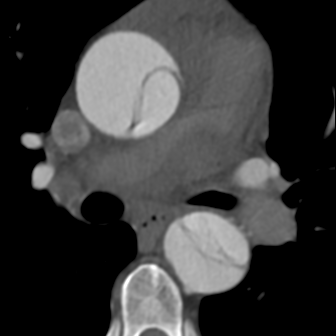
Axial CT angiogram image of the chest.
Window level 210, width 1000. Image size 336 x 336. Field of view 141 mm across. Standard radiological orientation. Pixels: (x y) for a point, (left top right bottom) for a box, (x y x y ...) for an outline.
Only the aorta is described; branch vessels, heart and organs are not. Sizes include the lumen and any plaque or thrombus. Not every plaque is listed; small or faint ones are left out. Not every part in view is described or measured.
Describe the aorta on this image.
Ascending aorta (78 32 179 136): dissected, with a true and a false lumen, diameter about 44 mm. True lumen: outline (173 63 176 69 168 71 176 80 179 91 176 107 150 133 132 136 130 133 134 129 137 131 146 123 138 123 132 113 137 89 145 85 154 67 169 67), along the left posterior wall. False lumen: outline (118 32 140 33 150 38 150 42 171 59 169 66 158 64 144 72 136 89 133 111 125 135 105 131 91 122 81 109 78 99 78 72 81 62 99 40 110 33), on the right anterior side, about 390 HU.
Descending aorta (165 212 247 291): dissection, 36 x 32 mm. True lumen: (213 235), along the left anterior wall, near 410 HU. False lumen: outline (172 228 182 230 201 254 231 261 243 272 241 276 225 289 190 291 165 255 165 235), along the right posterior wall, near 390 HU.
The ascending aorta is involved: Stanford type A.